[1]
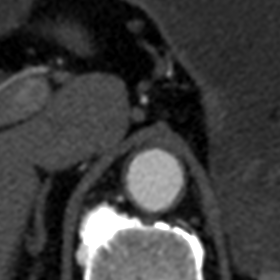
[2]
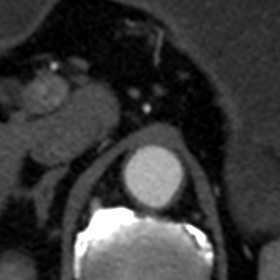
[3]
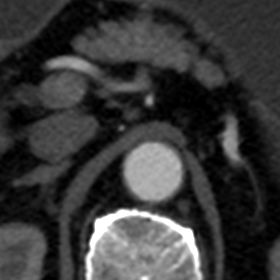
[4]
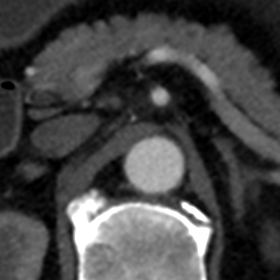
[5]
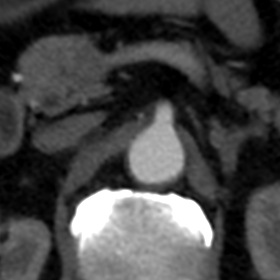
Axial CT angiography series of the aorta from top to bottom.
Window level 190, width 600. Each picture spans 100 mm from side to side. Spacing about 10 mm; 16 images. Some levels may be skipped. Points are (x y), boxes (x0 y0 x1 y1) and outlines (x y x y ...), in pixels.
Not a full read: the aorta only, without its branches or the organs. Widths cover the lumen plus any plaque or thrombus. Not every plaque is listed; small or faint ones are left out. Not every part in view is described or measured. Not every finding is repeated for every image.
Image 5. Aorta (132 123 181 180): single lumen, without aneurysm or stenosis, 21 x 18 mm.
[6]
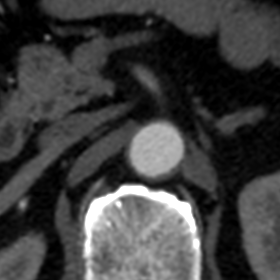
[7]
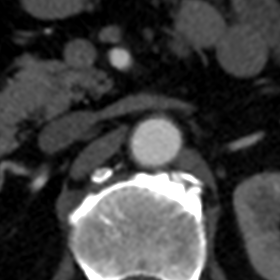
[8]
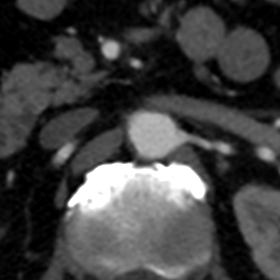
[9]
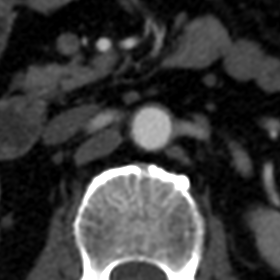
Image 9. Abdominal aorta (135 108 168 147): single lumen, without aneurysm or stenosis, 14 x 12 mm.
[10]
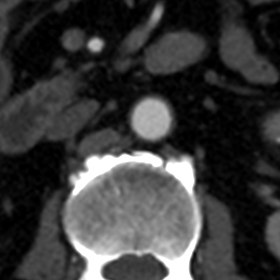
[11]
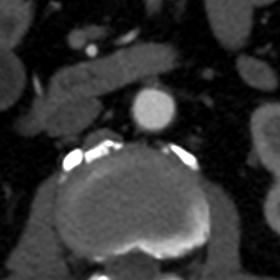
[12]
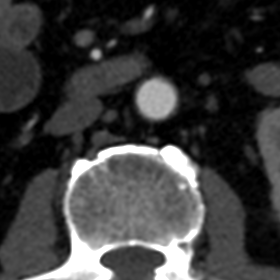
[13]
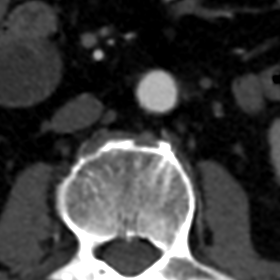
Image 11. Abdominal aorta (135 91 172 126): no aneurysm, dissection or stenosis, about 13 mm across.
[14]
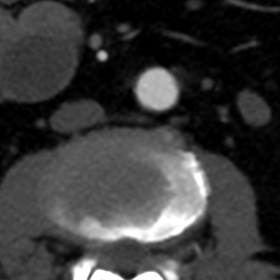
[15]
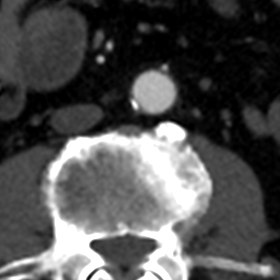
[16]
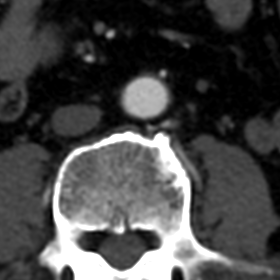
Image 16. Abdominal aorta (126 78 164 115): single lumen, without aneurysm or stenosis, diameter about 14 mm.
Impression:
No aneurysm, dissection or stenosis on these images. Atherosclerosis, with calcified plaque.